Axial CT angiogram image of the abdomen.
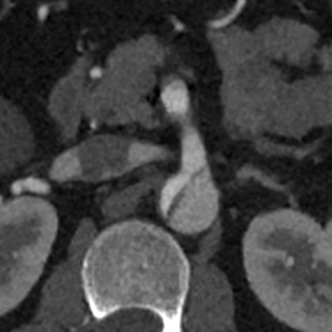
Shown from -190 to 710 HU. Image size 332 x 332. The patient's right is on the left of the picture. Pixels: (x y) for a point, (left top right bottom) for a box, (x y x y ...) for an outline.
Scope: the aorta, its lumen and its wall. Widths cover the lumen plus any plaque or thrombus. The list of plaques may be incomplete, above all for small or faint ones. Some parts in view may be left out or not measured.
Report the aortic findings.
Abdominal aorta (161 146 217 230): dissection. True lumen: (174 186), along the right wall; (193 156), on the anterior side. False lumen: outline (204 164 208 167 208 179 217 190 215 216 201 230 177 230 170 225 170 218 175 209 193 193 181 173), on the left posterior side, about 270 HU.